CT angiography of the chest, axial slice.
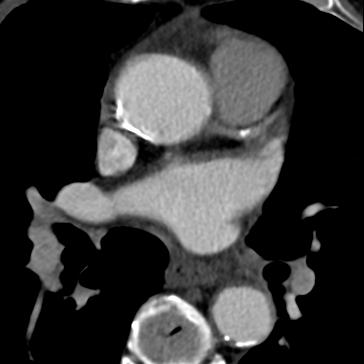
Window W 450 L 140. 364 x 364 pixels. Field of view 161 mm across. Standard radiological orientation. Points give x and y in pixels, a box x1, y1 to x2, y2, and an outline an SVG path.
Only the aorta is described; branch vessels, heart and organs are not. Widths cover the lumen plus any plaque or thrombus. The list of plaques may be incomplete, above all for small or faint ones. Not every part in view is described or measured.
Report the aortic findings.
[{"segment": "proximal ascending aorta", "location": "outline M143 55H165L185 61L207 82L211 96L210 114L199 128L185 139L178 142H150L144 136L126 129L114 118L118 80L127 66Z", "finding": "mildly dilated", "size": "diameter about 41 mm", "patent lumen": "near 230 HU", "wall calcification": "(x=131, y=128), along the right posterior wall"},
{"segment": "descending aorta", "location": "outline M232 283L258 287L272 303V329L259 343L237 346L231 341H226L212 323L209 315L212 298L222 287Z", "finding": "single lumen, without aneurysm or stenosis", "size": "diameter about 28 mm", "patent lumen": "(x=242, y=314)", "wall calcification": "(x=227, y=338), on the right posterior side; (x=239, y=344), along the posterior wall"}]